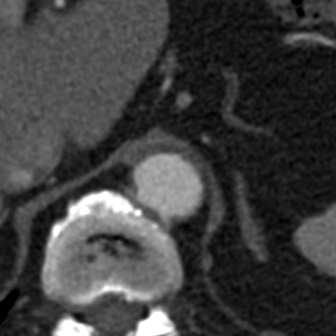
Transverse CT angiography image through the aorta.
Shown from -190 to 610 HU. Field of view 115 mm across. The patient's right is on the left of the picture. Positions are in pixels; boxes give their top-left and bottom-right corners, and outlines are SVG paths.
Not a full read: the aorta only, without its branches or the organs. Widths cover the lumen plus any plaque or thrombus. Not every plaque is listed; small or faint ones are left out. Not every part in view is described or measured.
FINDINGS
Aorta x1=134 y1=153 x2=200 y2=215: no aneurysm, dissection or stenosis, 24 x 20 mm.
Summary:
No aneurysm, dissection or stenosis here.